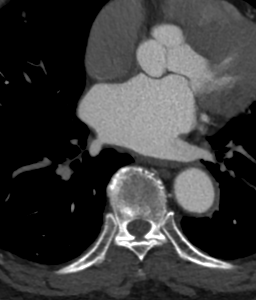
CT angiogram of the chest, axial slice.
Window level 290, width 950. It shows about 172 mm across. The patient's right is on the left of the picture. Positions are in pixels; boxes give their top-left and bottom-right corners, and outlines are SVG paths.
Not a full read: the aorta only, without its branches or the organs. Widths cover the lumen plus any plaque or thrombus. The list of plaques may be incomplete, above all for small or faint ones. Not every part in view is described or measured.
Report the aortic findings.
Descending thoracic aorta x1=175 y1=168 x2=218 y2=215: mildly dilated, about 31 mm across. Patent lumen: near 410 HU. Non-calcified plaque or thrombus: outline M208 174L212 176L218 189L217 201L211 210L208 209L213 203L215 194Z, along the left wall.